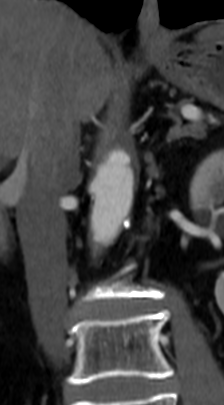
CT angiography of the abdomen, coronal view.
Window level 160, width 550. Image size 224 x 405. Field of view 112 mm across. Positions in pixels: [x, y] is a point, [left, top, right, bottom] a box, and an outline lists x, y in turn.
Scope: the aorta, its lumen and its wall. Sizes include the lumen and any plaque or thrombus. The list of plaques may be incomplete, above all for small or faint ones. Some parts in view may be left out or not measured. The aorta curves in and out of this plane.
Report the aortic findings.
Abdominal aorta [87, 149, 133, 256]: not aneurysmal, dissected or narrowed, greatest width here about 20 mm. Non-calcified wall material: [96, 248], about 60 HU. Wall calcification: [126, 224].